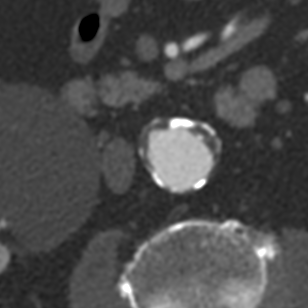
Axial CT angiogram image of the abdomen.
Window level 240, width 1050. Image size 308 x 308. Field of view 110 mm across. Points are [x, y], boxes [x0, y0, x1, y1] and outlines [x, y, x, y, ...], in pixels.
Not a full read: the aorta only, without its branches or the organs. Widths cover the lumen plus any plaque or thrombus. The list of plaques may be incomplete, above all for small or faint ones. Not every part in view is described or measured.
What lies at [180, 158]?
Lumen of the abdominal aorta.
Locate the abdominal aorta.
[138, 117, 217, 191].
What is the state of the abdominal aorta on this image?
Aneurysmal dilatation.
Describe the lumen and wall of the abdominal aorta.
Lumen: outline [179, 127, 188, 129, 202, 140, 212, 155, 212, 166, 206, 175, 194, 180, 191, 187, 183, 191, 167, 187, 147, 157, 152, 130, 161, 132], near 470 HU. Non-calcified wall material: [143, 141], on the right anterior side; [163, 125], on the right anterior side. Calcified plaque: [159, 181], on the right posterior side; [186, 123], on the anterior side; [200, 183], on the left posterior side.
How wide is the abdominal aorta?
Measuring 29 by 27 mm.